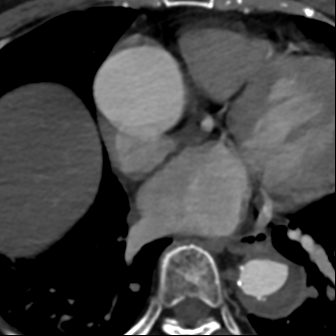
Transverse CT angiography image through the chest.
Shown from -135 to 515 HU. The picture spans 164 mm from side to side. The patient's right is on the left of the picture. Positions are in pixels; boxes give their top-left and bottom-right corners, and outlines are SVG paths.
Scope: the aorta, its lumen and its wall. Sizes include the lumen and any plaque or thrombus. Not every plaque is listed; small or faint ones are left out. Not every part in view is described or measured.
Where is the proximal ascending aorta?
x1=94 y1=48 x2=181 y2=132.
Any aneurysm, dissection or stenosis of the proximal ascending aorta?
Mild dilatation; no dissection or stenosis.
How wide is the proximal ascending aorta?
44 x 41 mm.
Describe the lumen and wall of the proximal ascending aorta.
Contrast-filled lumen: near 250 HU.
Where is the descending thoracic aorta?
x1=233 y1=251 x2=302 y2=317.
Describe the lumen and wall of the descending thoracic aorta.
Contrast-filled lumen: (x=261, y=277), on the right anterior side, taking 40% of the vessel's area. Wall thickening: (x=283, y=300), nearly circumferential.
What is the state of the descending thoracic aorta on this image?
Non-enhancing thickening of the wall that narrows the lumen.
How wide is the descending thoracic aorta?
36 x 31 mm.